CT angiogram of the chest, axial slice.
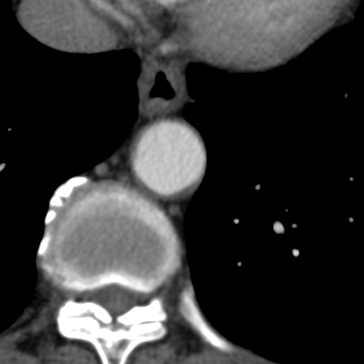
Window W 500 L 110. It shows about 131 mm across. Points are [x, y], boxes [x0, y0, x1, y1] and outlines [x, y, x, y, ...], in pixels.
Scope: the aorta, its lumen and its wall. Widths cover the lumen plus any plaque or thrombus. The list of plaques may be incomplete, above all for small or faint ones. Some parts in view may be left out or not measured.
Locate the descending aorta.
[128, 123, 203, 198].
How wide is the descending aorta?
Measuring 28 by 27 mm.
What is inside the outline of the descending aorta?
Contrast-filled lumen: about 240 HU. Non-calcified plaque or thrombus: [132, 153], on the right side; outline [131, 168, 151, 189, 149, 193, 132, 180], on the right posterior side; [184, 192], on the left posterior side.
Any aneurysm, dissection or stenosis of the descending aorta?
Single lumen, without aneurysm or stenosis.